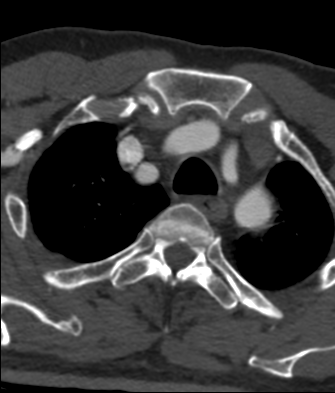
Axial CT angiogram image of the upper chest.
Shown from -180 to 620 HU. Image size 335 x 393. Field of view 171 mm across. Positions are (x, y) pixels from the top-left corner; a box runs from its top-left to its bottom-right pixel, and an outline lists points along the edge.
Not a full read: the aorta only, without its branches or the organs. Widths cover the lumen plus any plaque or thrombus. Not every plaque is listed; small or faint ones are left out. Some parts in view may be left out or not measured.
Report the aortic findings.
Aortic arch outline (252, 190) (258, 190) (268, 202) (269, 216) (260, 224) (243, 226) (236, 218) (236, 208) (241, 199): single lumen, without aneurysm or stenosis, only partly in this plane. Patent lumen: about 340 HU.